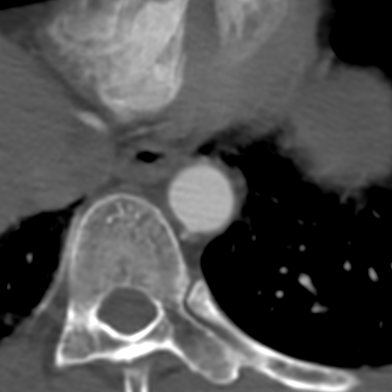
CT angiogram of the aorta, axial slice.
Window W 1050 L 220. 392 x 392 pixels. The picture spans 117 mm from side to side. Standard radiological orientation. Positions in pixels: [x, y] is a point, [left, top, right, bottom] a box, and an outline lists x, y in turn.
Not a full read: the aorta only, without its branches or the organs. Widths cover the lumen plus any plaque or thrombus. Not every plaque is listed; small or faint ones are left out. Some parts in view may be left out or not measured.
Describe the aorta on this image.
Aorta: [168, 165, 233, 232]
- finding: unremarkable
- size: about 20 mm across